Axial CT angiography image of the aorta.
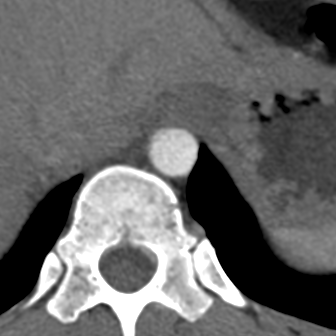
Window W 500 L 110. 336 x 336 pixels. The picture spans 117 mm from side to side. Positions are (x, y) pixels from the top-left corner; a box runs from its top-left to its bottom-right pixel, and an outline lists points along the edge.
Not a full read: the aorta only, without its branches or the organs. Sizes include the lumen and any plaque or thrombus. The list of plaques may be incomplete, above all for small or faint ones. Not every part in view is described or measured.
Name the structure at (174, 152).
Contrast-filled lumen of the aorta.
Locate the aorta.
Outline (168, 130) (182, 130) (195, 141) (195, 158) (190, 168) (180, 175) (164, 173) (152, 159) (154, 138).
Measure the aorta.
Diameter about 16 mm.
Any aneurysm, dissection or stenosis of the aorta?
Unremarkable.
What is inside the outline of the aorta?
Contrast-filled lumen: near 260 HU.